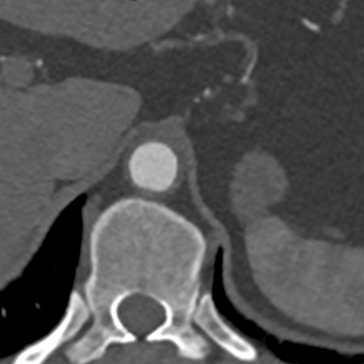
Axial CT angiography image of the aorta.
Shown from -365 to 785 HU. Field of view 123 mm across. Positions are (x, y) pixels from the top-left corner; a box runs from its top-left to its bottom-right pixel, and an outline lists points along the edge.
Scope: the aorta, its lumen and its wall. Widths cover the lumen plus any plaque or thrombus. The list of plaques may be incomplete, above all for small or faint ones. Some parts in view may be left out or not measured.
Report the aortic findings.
[{"segment": "aorta", "location": "(131, 142)-(175, 189)", "finding": "unremarkable", "size": "about 16 mm across"}]